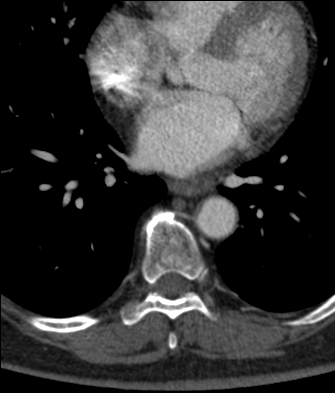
Axial CT angiography image of the chest.
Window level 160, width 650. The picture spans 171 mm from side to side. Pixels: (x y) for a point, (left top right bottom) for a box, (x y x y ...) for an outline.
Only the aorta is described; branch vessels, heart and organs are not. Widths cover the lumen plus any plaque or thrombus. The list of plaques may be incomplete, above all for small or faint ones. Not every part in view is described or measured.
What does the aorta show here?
Descending aorta (195 197 237 237): single lumen, without aneurysm or stenosis, diameter about 22 mm. Lumen: outline (211 198 224 199 231 205 235 214 231 230 218 237 207 235 197 222 203 204).